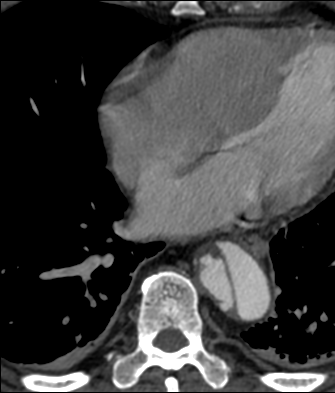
Transverse CT angiography image through the chest.
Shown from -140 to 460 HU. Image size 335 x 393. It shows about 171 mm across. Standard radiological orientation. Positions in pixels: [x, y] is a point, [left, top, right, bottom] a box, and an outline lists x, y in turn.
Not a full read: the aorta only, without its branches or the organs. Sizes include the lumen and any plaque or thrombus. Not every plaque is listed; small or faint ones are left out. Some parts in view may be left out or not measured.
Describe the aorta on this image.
Descending thoracic aorta: [200, 242, 269, 319]
- finding: dissection
- size: short axis about 28 mm (oblique cut)
- true lumen: [216, 279], on the right side
- false lumen: [234, 255], on the anterior side, near 250 HU